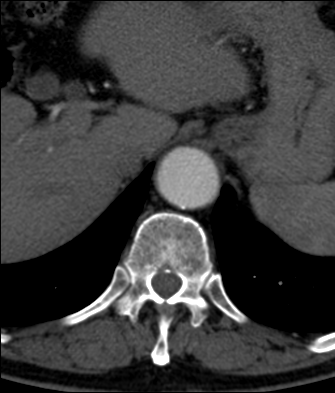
Axial CT angiography image of the chest.
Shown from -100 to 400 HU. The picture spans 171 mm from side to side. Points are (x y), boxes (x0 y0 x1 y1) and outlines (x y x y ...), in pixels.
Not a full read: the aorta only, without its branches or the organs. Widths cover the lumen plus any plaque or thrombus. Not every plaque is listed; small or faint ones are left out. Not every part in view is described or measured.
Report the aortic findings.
Descending thoracic aorta (159 148 216 207): wider than usual, measuring 32 by 30 mm. Wall calcification: (183 206), along the posterior wall.